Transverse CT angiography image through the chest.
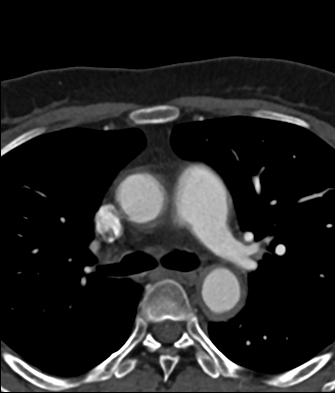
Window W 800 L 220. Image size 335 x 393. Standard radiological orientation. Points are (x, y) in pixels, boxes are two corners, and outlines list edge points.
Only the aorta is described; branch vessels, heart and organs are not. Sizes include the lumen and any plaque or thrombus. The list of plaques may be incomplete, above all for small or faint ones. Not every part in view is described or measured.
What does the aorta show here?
Ascending aorta: (119, 174)-(161, 220)
- finding: no aneurysm, dissection or stenosis
Descending thoracic aorta: (195, 265)-(248, 321)
- finding: no dissection or stenosis seen
- lumen: outline (216, 270) (227, 270) (235, 278) (237, 291) (239, 292) (237, 299) (230, 308) (219, 309) (218, 311) (212, 309) (203, 296) (204, 282) (207, 276)
- non-calcified wall material: (198, 296)